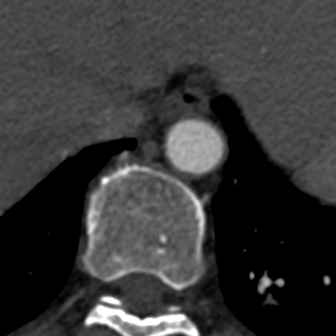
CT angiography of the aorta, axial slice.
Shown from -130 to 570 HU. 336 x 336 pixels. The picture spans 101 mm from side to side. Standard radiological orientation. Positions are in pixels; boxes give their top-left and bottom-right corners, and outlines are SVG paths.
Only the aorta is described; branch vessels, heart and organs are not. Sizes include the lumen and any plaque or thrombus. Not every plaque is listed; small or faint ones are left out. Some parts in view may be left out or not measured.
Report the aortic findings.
Aorta outline M179 123H203L219 137L221 155L209 169H180L168 155V137Z: no aneurysm, dissection or stenosis, 17 x 15 mm. Lumen: near 330 HU.